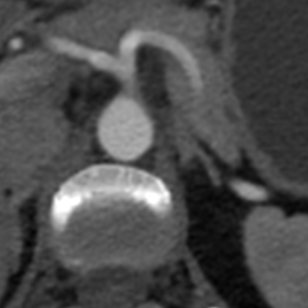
Axial CT angiogram image of the abdomen.
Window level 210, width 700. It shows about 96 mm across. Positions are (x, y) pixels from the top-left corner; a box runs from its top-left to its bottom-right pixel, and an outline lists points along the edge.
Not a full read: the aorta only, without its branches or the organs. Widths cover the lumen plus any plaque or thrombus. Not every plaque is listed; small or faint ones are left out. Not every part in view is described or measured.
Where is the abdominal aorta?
(100, 99)-(150, 158).
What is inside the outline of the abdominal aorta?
Patent lumen: near 300 HU.
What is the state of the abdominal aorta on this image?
Normal.
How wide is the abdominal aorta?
Measuring 19 by 16 mm.